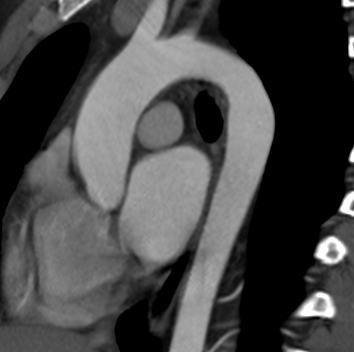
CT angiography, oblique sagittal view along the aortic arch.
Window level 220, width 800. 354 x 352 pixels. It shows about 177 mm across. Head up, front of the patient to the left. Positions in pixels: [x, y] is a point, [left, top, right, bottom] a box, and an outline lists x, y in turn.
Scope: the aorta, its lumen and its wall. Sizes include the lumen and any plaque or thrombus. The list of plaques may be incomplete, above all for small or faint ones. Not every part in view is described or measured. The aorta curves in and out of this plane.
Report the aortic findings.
Aorta from the ascending part to the descending thoracic part outline [136, 31, 157, 31, 158, 41, 190, 34, 238, 59, 255, 74, 273, 115, 267, 154, 210, 299, 200, 351, 170, 351, 191, 272, 210, 253, 201, 244, 227, 161, 229, 95, 202, 75, 182, 75, 160, 88, 136, 118, 123, 190, 111, 208, 89, 194, 75, 150, 84, 101]: no aneurysm, dissection or stenosis, up to about 28 mm wide on this picture.